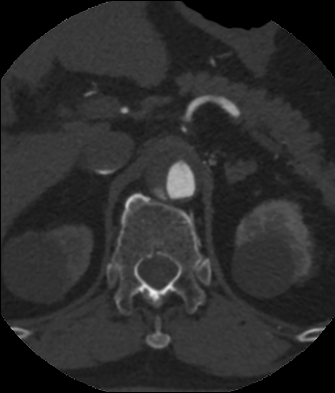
Axial CT angiogram image of the aorta.
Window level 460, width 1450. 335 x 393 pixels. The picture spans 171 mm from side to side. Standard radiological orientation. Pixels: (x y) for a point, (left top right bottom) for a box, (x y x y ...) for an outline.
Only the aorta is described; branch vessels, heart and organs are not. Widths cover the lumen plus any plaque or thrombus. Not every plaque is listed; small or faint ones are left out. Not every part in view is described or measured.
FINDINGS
Aorta outline (165 147 185 148 197 159 201 167 199 187 185 201 161 201 149 190 145 182 147 162 157 151): dissection, with two lumens, about 29 mm across. True lumen: (180 182), on the left posterior side. False lumen: (158 168), on the right anterior side, about 50 HU.
Impression:
Dissection of the aorta.